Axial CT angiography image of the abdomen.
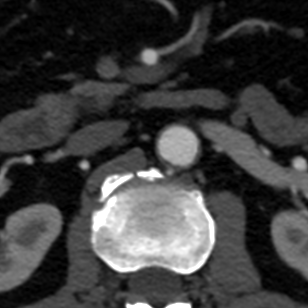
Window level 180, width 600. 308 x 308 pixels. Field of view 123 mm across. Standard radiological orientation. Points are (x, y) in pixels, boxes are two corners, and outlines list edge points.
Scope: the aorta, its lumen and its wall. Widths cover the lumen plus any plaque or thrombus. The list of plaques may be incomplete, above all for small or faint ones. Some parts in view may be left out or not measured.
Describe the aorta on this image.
Abdominal aorta: outline (172, 124) (191, 127) (198, 136) (198, 156) (190, 165) (182, 168) (164, 165) (155, 151) (158, 133)
- finding: single lumen, without aneurysm or stenosis
- size: measuring 18 by 18 mm
- patent lumen: outline (174, 127) (191, 132) (196, 141) (196, 151) (186, 163) (174, 163) (160, 153) (159, 142) (163, 133)
- non-calcified wall material: outline (156, 146) (159, 147) (158, 153) (165, 159) (184, 166) (172, 168) (164, 165) (158, 159), along the right posterior wall, about 70 HU